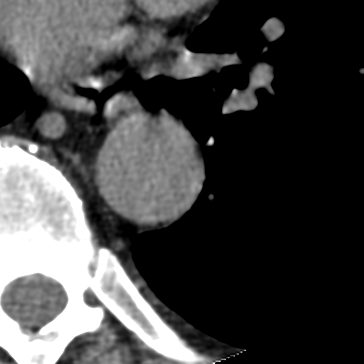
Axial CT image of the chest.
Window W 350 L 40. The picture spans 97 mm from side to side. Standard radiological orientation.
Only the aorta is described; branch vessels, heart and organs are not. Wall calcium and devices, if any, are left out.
Aortic parts shown: descending aorta.
No intravenous contrast. The aortic blood measures about 40 HU.